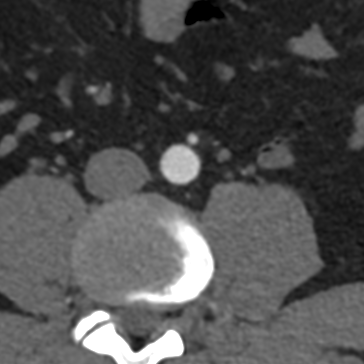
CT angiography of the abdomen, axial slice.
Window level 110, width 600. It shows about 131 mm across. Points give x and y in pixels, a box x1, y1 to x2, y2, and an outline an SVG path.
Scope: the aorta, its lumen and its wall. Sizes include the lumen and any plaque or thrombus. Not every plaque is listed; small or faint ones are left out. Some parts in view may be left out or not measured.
Aorta:
Abdominal aorta outline M174 147H185L196 158V172L184 182L170 180L162 168V160Z: unremarkable, diameter about 13 mm. Contrast-filled lumen: near 250 HU.
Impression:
Normal aorta here.